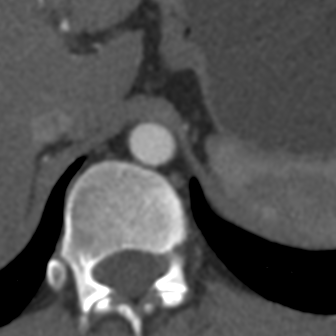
Axial CT angiography image of the aorta.
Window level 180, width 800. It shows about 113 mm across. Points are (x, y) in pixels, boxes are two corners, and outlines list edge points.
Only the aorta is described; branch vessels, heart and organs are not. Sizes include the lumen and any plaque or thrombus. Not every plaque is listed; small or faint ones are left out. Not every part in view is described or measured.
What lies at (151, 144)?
Lumen of the aorta.
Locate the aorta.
(130, 125)-(171, 163).
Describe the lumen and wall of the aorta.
Lumen: near 310 HU.
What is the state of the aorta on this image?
Normal.
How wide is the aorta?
15 x 13 mm.